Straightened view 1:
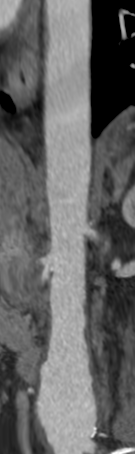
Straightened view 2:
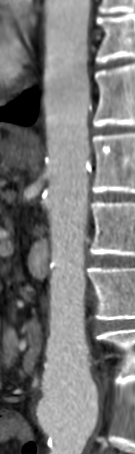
CT angiogram: the aorta straightened along its center line, two perpendicular views.
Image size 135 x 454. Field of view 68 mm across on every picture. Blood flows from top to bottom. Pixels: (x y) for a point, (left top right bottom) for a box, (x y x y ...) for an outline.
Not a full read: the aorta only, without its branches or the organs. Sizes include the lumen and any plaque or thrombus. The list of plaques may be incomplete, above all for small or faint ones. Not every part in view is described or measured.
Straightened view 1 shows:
Aorta from the descending thoracic part to the abdominal part: outline (45 0 89 0 90 163 85 219 91 222 91 226 82 240 82 308 85 318 82 325 53 323 51 313 52 279 48 259 51 228 46 217 50 213 46 186)
- finding: not aneurysmal, dissected or narrowed
- size: greatest width here about 22 mm
Abdominal aorta: outline (51 322 81 326 85 322 89 331 87 336 91 338 92 348 87 358 93 362 103 399 103 416 95 432 93 453 48 453 43 437 38 437 38 415 34 405 40 391 39 368 47 359 47 331)
- finding: aneurysm
- size: greatest width here about 32 mm
- non-calcified wall material: outline (39 424 42 425 54 453 48 453 43 437 38 435); (87 340); outline (90 361 93 362 99 393 103 399 101 413 103 416 99 427 95 426 97 408 92 389 93 380 88 366)
- wall calcification: (94 428)
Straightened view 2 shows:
Aorta from the descending thoracic part to the abdominal part: outline (46 0 90 0 91 18 90 111 86 117 91 167 82 244 83 322 52 327 51 222 41 196 50 184 43 159 48 155)
- finding: no aneurysm, dissection or stenosis
- size: greatest width here about 23 mm
- wall calcification: (44 194); (47 159); (89 168)
Abdominal aorta: outline (72 322 86 322 88 354 92 358 91 376 98 387 95 435 89 438 92 444 87 453 50 453 44 447 43 433 31 420 31 401 41 386 41 373 45 371 43 364 50 325 52 328)
- finding: aneurysmal
- size: greatest width here about 32 mm
- non-calcified wall material: (38 395); (86 450)
- wall calcification: (49 443)
Summary:
Aneurysm of the abdominal aorta. Calcified plaque and non-calcified plaque or thrombus.